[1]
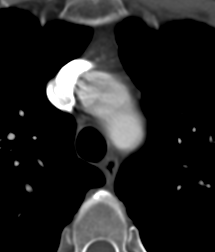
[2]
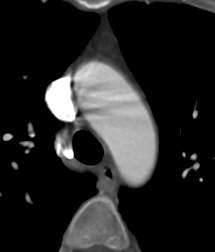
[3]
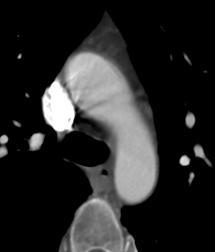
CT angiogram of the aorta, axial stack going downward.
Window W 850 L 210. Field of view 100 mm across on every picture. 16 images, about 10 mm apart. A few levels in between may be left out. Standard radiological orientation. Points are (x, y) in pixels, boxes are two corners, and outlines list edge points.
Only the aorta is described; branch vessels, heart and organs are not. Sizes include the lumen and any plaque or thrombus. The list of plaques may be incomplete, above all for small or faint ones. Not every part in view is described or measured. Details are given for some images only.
Image 1. Aortic arch outline (85, 71) (102, 71) (125, 87) (132, 110) (141, 126) (141, 138) (133, 147) (117, 147) (109, 137) (106, 126) (81, 103) (77, 95) (77, 85): not aneurysmal, dissected or narrowed, seen along its length, about 18 mm in width.
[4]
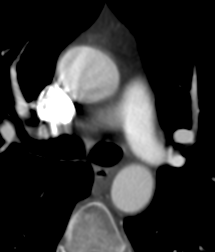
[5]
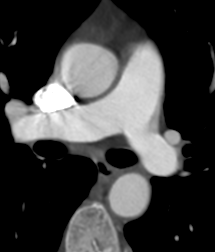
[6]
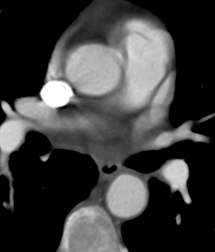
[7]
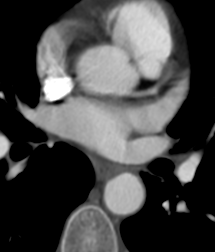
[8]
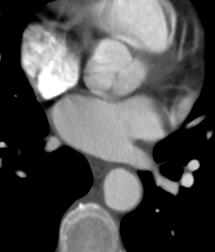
Image 8. Ascending aorta (84, 34)-(145, 92): single lumen, without aneurysm or stenosis, measuring 32 by 27 mm. Descending aorta (102, 169)-(139, 210): single lumen, without aneurysm or stenosis, about 19 mm across.
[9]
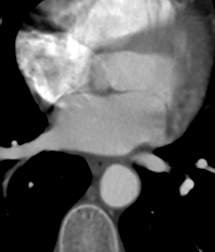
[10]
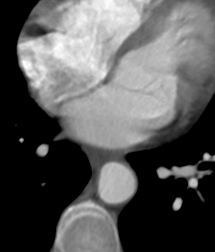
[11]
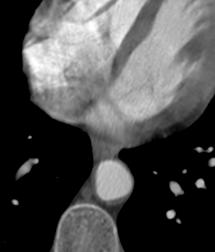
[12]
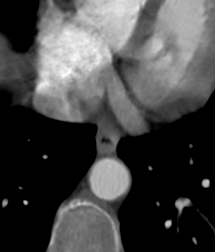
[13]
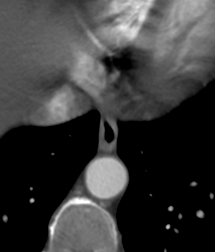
Image 13. Descending aorta (86, 158)-(125, 198): single lumen, without aneurysm or stenosis, measuring 20 by 19 mm.
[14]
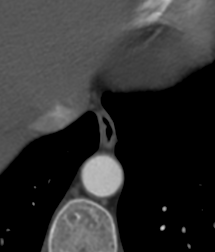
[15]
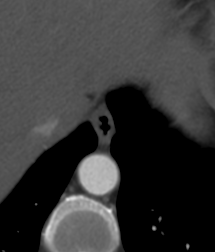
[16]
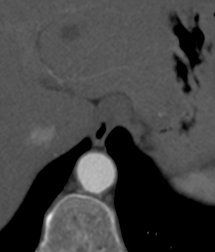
Image 15. Descending aorta (77, 155)-(118, 194): no aneurysm, dissection or stenosis, about 19 mm across.
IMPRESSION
No aneurysm, dissection or stenosis on these images. Atherosclerosis, with non-calcified plaque or thrombus.